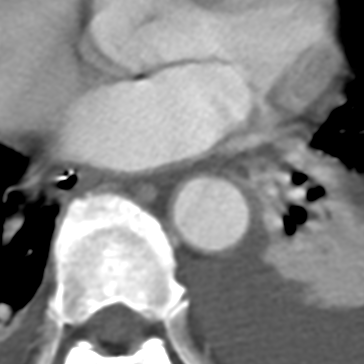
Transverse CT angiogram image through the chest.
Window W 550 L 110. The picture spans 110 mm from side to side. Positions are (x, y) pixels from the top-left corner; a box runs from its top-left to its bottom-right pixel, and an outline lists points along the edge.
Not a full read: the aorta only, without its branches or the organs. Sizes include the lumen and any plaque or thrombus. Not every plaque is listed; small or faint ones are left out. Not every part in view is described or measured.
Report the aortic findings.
Descending aorta (173, 178)-(247, 250): single lumen, without aneurysm or stenosis, 23 x 22 mm.